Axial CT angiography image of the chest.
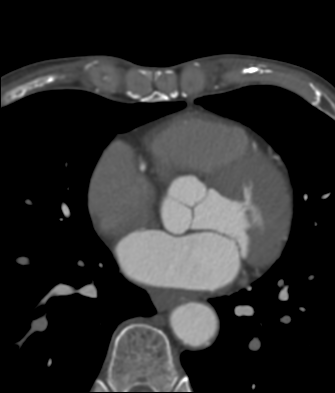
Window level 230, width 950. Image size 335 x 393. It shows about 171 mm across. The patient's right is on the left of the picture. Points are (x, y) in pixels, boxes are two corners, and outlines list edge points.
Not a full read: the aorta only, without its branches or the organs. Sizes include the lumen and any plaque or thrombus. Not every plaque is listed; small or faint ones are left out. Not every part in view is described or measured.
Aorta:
Descending aorta (172, 304)-(215, 346): no aneurysm, dissection or stenosis, measuring 24 by 21 mm. Patent lumen: about 390 HU.
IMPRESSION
No aneurysm, dissection or stenosis here.